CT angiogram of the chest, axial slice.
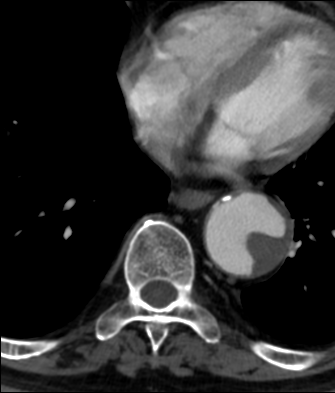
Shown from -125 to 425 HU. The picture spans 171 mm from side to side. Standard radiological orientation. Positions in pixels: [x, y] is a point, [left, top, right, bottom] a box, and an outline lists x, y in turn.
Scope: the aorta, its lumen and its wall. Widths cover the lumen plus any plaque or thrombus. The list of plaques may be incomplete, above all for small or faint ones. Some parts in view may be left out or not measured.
FINDINGS
Descending thoracic aorta outline [245, 189, 265, 191, 273, 195, 286, 208, 292, 228, 290, 248, 286, 256, 273, 269, 253, 275, 233, 273, 224, 269, 214, 260, 207, 247, 207, 221, 214, 205, 224, 195]: aneurysmal, measuring 45 by 44 mm. Contrast-filled lumen: outline [243, 193, 265, 198, 282, 219, 283, 234, 276, 236, 262, 231, 248, 232, 245, 235, 244, 248, 252, 260, 251, 270, 248, 273, 235, 273, 224, 269, 211, 256, 207, 247, 206, 234, 208, 220, 214, 211, 214, 205, 217, 203, 219, 206, 229, 198, 236, 198]. Non-calcified plaque or thrombus: [235, 194], on the anterior side; outline [248, 189, 265, 191, 273, 195, 286, 208, 292, 228, 290, 248, 286, 256, 273, 269, 253, 275, 250, 274, 253, 260, 245, 248, 246, 235, 250, 232, 262, 232, 279, 237, 284, 234, 284, 224, 283, 219, 265, 197, 249, 193], along the left wall. Wall calcification: [227, 198], along the right anterior wall.
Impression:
Aneurysm of the descending thoracic aorta. Calcified and non-calcified wall material.